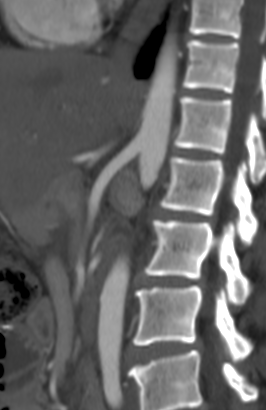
CT angiogram of the abdomen, sagittal view.
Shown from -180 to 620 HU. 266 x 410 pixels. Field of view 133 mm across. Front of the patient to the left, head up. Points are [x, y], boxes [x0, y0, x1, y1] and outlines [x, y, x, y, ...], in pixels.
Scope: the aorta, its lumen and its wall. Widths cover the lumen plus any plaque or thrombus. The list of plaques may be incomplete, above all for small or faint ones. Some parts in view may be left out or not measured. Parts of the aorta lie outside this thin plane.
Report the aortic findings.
[{"segment": "aorta from the diaphragm to the abdominal part", "location": "outline [165, 50, 171, 50, 174, 58, 175, 92, 171, 99, 168, 139, 164, 159, 155, 179, 141, 179, 140, 161, 130, 151, 129, 143, 141, 127, 147, 96]", "finding": "unremarkable", "size": "up to about 16 mm wide on this picture"},
{"segment": "abdominal aorta", "location": "outline [119, 259, 126, 259, 128, 283, 121, 321, 118, 369, 102, 369, 98, 348, 100, 297, 105, 280]", "finding": "normal", "size": "up to about 12 mm wide on this picture"}]